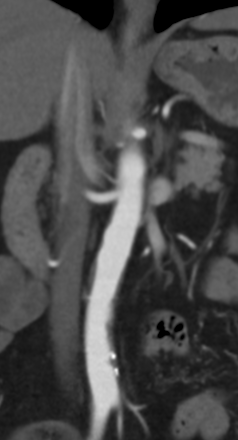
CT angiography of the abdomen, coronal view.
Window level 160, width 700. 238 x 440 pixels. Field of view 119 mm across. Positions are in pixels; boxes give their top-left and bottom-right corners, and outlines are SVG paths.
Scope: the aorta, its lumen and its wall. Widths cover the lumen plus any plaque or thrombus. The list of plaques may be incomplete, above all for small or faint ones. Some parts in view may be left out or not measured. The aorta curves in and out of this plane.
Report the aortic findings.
[{"segment": "abdominal aorta", "location": "outline M129 152H135L142 161L139 218L104 327L112 335L106 340L116 355L117 401L107 412H94L85 343L88 305L105 231L118 202L112 195L121 188V163Z", "finding": "single lumen, without aneurysm or stenosis", "size": "only partly in this plane", "non-calcified wall material": "(x=113, y=362), about 90 HU"}]